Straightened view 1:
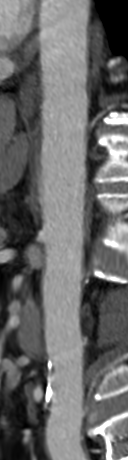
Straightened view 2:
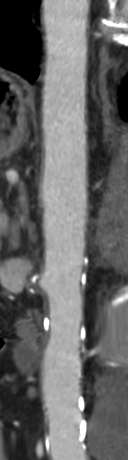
Straightened (curved planar) CT angiogram reformats of the aorta in two planes at right angles.
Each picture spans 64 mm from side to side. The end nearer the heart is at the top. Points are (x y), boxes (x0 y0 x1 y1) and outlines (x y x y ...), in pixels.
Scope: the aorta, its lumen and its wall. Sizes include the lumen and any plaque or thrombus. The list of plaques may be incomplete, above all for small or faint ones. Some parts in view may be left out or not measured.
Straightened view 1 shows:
Aorta from the descending thoracic part to the abdominal part outline (42 0 87 0 92 30 85 43 83 82 86 151 82 182 89 224 80 242 81 266 89 282 80 307 79 432 88 452 78 459 54 459 47 439): single lumen, without aneurysm or stenosis, up to about 24 mm wide on this picture. Calcified plaque: (48 392); (49 364).
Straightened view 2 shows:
Aorta from the descending thoracic part to the abdominal part outline (41 0 90 0 85 11 90 38 85 45 82 73 85 207 81 230 86 277 82 307 85 338 79 392 84 406 85 459 54 459 46 446 44 325 47 290 41 286 41 280 47 260 43 193 47 137): single lumen, without aneurysm or stenosis, greatest width here about 22 mm. Calcified plaque: (46 322); (81 403); (83 428).
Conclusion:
No aneurysm, dissection or stenosis here. Atherosclerosis, with calcified plaque.